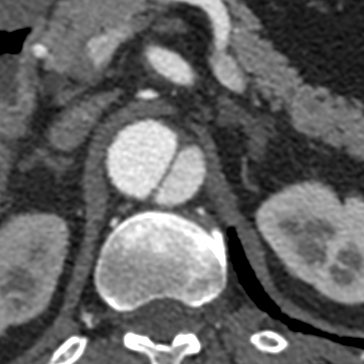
Transverse CT angiography image through the aorta.
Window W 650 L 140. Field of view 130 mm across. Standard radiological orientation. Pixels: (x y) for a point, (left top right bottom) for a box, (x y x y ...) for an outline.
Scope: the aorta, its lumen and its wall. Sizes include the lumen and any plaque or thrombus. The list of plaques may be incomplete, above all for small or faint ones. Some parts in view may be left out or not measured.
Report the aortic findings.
Aorta (107 119 205 206): dissection, measuring 37 by 29 mm. True lumen: outline (186 145 195 145 203 153 203 182 186 201 171 206 158 204 154 196 171 177 173 151), along the left posterior wall. False lumen: outline (145 119 161 121 173 131 172 171 152 195 138 199 128 197 111 182 107 172 107 147 122 128), on the right anterior side, about 380 HU.